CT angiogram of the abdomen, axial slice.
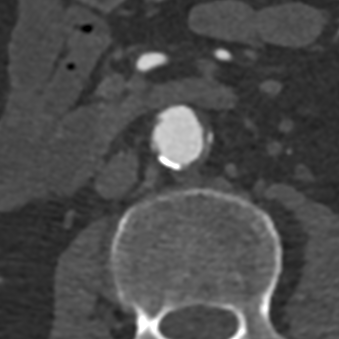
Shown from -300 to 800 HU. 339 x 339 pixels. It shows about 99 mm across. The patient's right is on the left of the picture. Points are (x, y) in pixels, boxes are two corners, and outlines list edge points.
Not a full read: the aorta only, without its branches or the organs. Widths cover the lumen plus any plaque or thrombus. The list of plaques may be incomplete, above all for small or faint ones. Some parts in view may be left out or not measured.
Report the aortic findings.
Abdominal aorta: outline (168, 106) (187, 106) (210, 134) (210, 144) (185, 169) (166, 167) (152, 146) (156, 116)
- finding: no aneurysm, dissection or stenosis
- size: diameter about 18 mm
- patent lumen: about 540 HU
- wall calcification: (165, 161), along the posterior wall